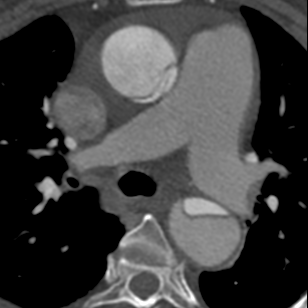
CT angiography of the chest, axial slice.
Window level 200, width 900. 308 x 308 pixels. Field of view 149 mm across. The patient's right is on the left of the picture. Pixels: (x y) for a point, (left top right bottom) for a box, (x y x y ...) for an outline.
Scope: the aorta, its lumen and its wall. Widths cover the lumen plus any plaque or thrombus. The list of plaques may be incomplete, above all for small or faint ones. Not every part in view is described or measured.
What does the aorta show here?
Ascending aorta: outline (131 24 158 31 176 53 178 74 172 89 147 103 139 103 119 93 111 86 102 71 101 49 105 40 115 31)
- finding: dissected, with a true and a false lumen
- size: 40 x 35 mm
- true lumen: outline (175 67 178 68 178 74 168 93 154 101 138 102 145 92), along the left posterior wall
- false lumen: (135 58), near 330 HU
Descending aorta: outline (190 197 219 202 229 209 238 224 238 244 219 264 200 265 176 244 169 231 169 215 173 205 177 201)
- finding: dissection
- size: 37 x 30 mm
- true lumen: outline (190 197 220 203 227 207 228 213 211 216 196 214 182 204 186 198), along the anterior wall
- false lumen: outline (174 205 182 205 193 213 193 217 222 217 224 219 233 217 239 227 239 241 232 252 219 264 214 265 200 265 187 255 176 244 169 231 169 219), near 240 HU
Stanford type A dissection, since it involves the ascending aorta.